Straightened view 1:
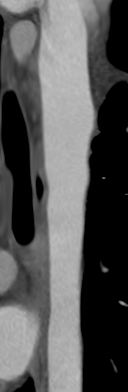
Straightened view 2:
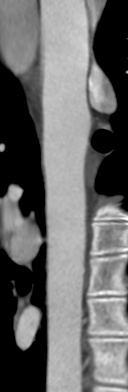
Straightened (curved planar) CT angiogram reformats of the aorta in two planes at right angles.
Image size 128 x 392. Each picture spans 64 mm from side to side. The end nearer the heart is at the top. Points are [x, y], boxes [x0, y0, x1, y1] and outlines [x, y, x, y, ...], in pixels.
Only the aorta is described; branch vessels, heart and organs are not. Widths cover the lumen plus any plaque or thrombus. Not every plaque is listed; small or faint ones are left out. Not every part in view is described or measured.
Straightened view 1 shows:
Aorta from the ascending part to the descending thoracic part [40, 0, 93, 391]: normal, up to about 24 mm wide on this picture.
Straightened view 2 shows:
Aorta from the ascending part to the descending thoracic part [40, 0, 88, 391]: unremarkable, greatest width here about 22 mm.
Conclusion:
Normal aorta here.